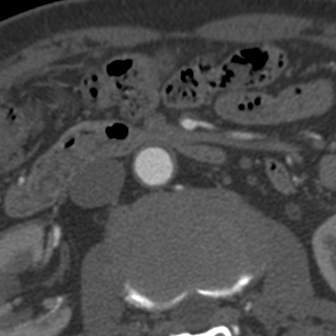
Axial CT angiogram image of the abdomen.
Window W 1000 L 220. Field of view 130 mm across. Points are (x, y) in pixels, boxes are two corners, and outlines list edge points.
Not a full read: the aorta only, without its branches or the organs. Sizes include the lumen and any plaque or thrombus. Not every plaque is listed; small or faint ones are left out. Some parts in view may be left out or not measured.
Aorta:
Abdominal aorta (132, 143)-(178, 188): single lumen, without aneurysm or stenosis, measuring 18 by 18 mm. Patent lumen: outline (146, 148) (161, 148) (168, 153) (172, 168) (164, 183) (150, 185) (136, 173) (136, 156).
IMPRESSION
No aneurysm, dissection or stenosis here.